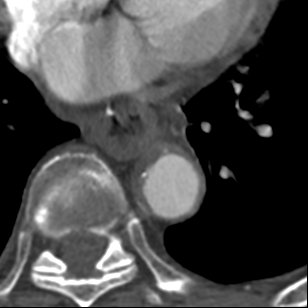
Transverse CT angiography image through the chest.
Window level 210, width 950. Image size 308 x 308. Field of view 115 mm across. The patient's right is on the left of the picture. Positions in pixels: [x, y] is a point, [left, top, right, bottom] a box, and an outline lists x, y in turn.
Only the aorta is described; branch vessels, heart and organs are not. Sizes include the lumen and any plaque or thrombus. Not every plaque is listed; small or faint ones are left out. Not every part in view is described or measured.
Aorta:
Descending aorta outline [156, 151, 173, 151, 181, 155, 197, 173, 197, 197, 192, 208, 183, 215, 157, 215, 135, 190, 135, 172, 139, 164]: no aneurysm, dissection or stenosis, measuring 26 by 23 mm. Non-calcified plaque or thrombus: outline [156, 151, 161, 152, 158, 159, 140, 175, 144, 196, 140, 198, 135, 190, 135, 172, 139, 164], along the right anterior wall, about 40 HU.
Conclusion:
No aneurysm, dissection or stenosis here. Atherosclerosis, with non-calcified plaque or thrombus.